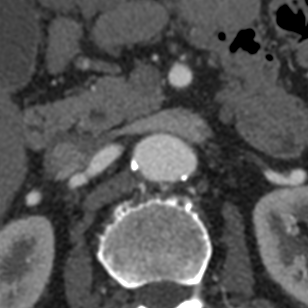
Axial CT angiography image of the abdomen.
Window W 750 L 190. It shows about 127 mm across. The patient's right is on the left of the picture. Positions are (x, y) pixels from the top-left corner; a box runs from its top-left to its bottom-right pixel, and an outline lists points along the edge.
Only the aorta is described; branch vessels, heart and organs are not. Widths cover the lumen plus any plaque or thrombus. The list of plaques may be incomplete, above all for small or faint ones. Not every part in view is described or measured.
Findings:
Abdominal aorta outline (164, 129) (170, 129) (192, 149) (195, 154) (195, 169) (185, 180) (159, 184) (141, 174) (134, 174) (131, 171) (131, 159) (134, 147) (142, 139): single lumen, without aneurysm or stenosis, about 24 mm across. Calcified plaque: (134, 166), along the right wall; (184, 177), along the left posterior wall.
Impression:
No aneurysm, dissection or stenosis here. Aortic wall calcification.